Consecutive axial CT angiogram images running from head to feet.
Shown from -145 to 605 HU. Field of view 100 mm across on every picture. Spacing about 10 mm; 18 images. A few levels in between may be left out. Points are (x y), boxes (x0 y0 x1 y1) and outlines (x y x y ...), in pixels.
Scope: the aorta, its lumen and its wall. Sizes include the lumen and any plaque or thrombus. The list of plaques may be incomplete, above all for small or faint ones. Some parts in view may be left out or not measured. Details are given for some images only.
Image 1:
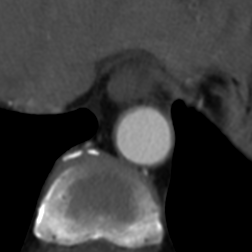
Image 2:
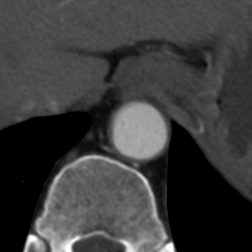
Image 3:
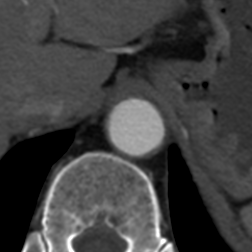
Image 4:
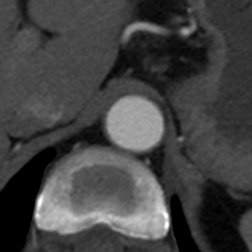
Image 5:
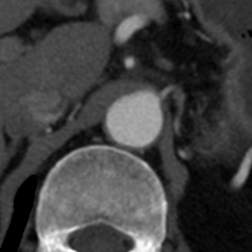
Image 2. Aorta (113 103 165 158): not aneurysmal, dissected or narrowed, diameter about 22 mm.
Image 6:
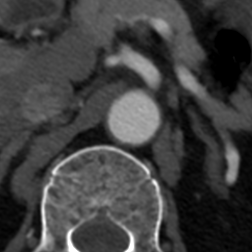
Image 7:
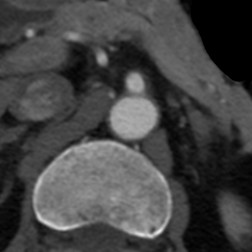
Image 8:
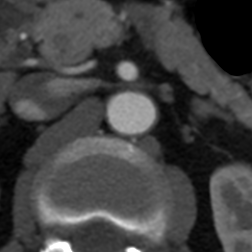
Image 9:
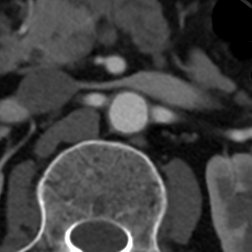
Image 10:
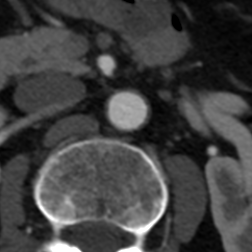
Image 8. Aorta (108 93 155 133): single lumen, without aneurysm or stenosis, measuring 19 by 16 mm.
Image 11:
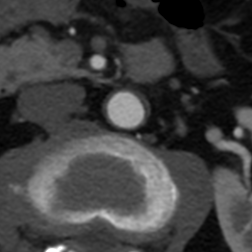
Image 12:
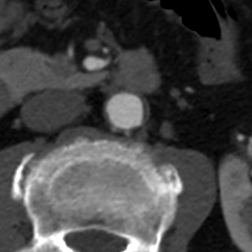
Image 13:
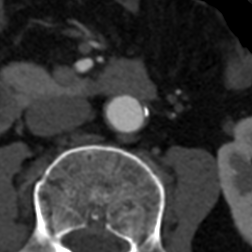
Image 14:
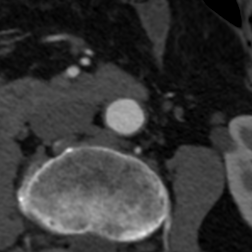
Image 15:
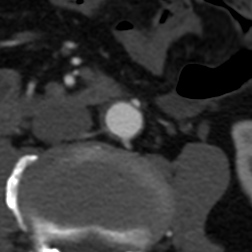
Image 11. Abdominal aorta (105 88 148 128): no aneurysm, dissection or stenosis, about 17 mm across. Lumen: (125 110). Non-calcified plaque or thrombus: (145 103), along the left anterior wall.
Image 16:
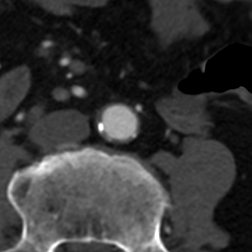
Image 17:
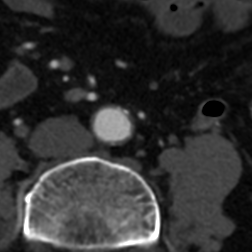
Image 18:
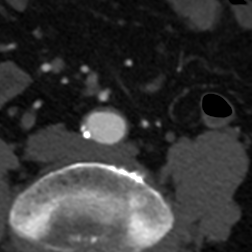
Image 18. Abdominal aorta (81 108 124 143): single lumen, without aneurysm or stenosis, short axis about 14 mm (oblique cut). Lumen: (106 127). Wall calcification: (86 134), on the right side.
Impression:
No aneurysm, dissection or stenosis on these images. Atherosclerosis, with calcified and non-calcified wall material.